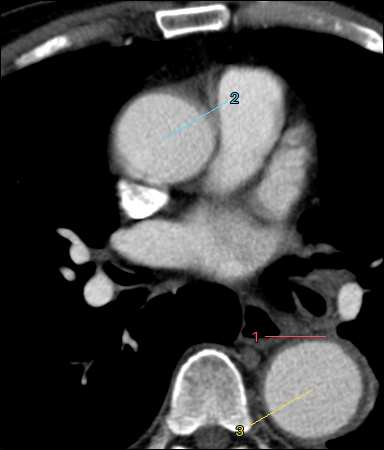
CT angiography of the chest, axial slice.
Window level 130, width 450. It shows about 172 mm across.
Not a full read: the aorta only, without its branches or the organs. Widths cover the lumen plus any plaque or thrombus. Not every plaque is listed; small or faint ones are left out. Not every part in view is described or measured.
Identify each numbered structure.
1. Non-calcified wall material in the descending aorta.
2. Patent lumen of the ascending aorta.
3. Patent lumen of the descending aorta.
Mild dilatation of the ascending aorta. Aneurysm of the descending aorta. Non-calcified plaque or thrombus.